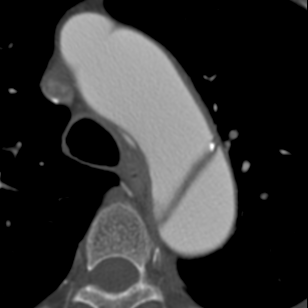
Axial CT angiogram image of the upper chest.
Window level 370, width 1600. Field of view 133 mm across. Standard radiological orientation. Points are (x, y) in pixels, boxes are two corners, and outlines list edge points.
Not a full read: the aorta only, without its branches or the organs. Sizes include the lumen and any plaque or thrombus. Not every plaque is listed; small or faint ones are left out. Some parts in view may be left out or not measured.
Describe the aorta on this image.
Aortic arch outline (72, 21) (113, 21) (137, 31) (152, 40) (174, 64) (216, 134) (233, 179) (234, 220) (218, 247) (202, 254) (184, 254) (161, 239) (142, 153) (125, 141) (113, 123) (86, 104) (62, 58) (60, 34): partly dissected, cut lengthwise, about 39 mm wide. True lumen: (129, 89), near 610 HU. False lumen: outline (219, 145) (226, 158) (222, 166) (228, 165) (230, 173) (226, 175) (233, 179) (233, 184) (226, 185) (234, 189) (231, 230) (218, 247) (206, 253) (178, 253) (161, 239) (158, 226) (169, 213) (173, 216) (173, 206) (198, 170) (206, 161) (212, 161), about 620 HU. Calcified plaque: (211, 146).